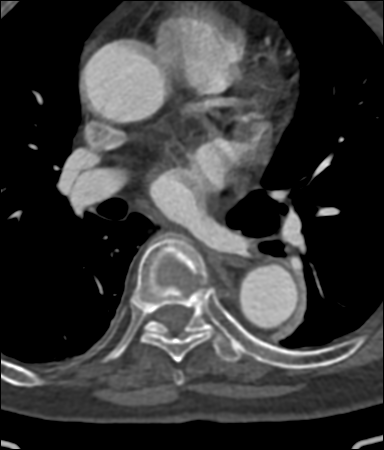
CT angiography of the chest, axial slice.
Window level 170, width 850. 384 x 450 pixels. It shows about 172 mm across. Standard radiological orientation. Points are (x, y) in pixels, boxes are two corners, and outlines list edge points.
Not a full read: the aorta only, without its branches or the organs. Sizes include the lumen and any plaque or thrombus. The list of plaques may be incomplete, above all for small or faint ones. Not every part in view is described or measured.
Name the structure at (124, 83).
Contrast-filled lumen of the ascending aorta.
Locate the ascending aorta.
(86, 45)-(162, 120).
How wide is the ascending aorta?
About 34 mm across.
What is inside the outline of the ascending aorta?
Contrast-filled lumen: about 320 HU.
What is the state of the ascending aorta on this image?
Not aneurysmal, dissected or narrowed.
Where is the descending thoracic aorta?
(242, 267)-(296, 326).
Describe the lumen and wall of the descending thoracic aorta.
Contrast-filled lumen: near 340 HU.
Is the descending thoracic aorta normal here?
Not aneurysmal, dissected or narrowed.
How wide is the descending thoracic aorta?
Diameter about 26 mm.